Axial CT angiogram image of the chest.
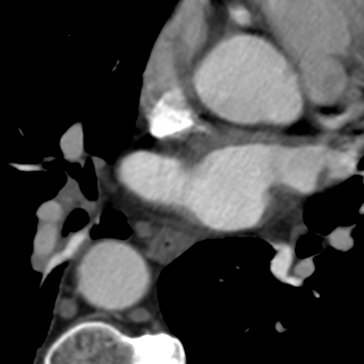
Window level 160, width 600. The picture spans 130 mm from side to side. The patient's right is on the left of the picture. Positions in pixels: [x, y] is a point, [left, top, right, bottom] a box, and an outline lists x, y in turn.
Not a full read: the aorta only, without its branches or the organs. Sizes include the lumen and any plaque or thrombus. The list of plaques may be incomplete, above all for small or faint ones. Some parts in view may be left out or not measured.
FINDINGS
Proximal ascending aorta outline [225, 36, 266, 41, 284, 55, 302, 103, 302, 111, 292, 121, 285, 125, 242, 125, 217, 115, 200, 101, 193, 89, 193, 70]: no dissection or stenosis seen; the true width is hard to judge on this cut, short axis about 31 mm (oblique cut).
Descending thoracic aorta outline [105, 240, 130, 245, 143, 258, 149, 272, 145, 293, 126, 308, 98, 308, 77, 291, 77, 268, 83, 256, 93, 245]: not aneurysmal, dissected or narrowed, 26 x 25 mm. Patent lumen: about 250 HU.
Impression:
No dissection or stenosis here.